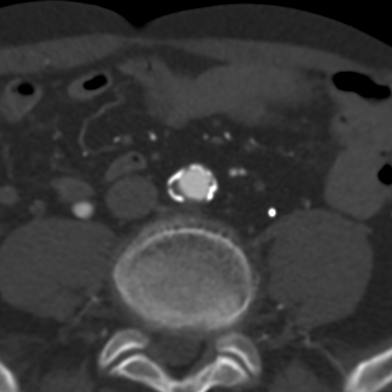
Axial CT angiogram image of the abdomen.
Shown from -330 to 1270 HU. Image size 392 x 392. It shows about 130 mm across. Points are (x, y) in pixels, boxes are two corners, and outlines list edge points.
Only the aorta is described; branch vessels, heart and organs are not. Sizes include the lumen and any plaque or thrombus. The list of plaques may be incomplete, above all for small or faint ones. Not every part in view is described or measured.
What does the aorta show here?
Abdominal aorta outline (180, 166) (200, 166) (213, 177) (215, 191) (206, 202) (186, 206) (167, 195) (167, 179): stenosis, measuring 16 by 14 mm. Patent lumen: outline (187, 170) (194, 170) (205, 179) (202, 200) (191, 200) (177, 188) (177, 181) (184, 178), taking 40% of the vessel's area. Wall calcification: (178, 175), on the right side; (210, 195), on the left side.